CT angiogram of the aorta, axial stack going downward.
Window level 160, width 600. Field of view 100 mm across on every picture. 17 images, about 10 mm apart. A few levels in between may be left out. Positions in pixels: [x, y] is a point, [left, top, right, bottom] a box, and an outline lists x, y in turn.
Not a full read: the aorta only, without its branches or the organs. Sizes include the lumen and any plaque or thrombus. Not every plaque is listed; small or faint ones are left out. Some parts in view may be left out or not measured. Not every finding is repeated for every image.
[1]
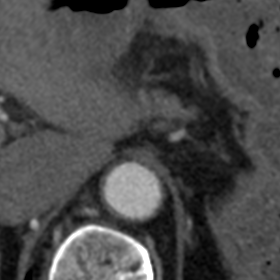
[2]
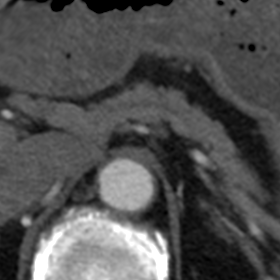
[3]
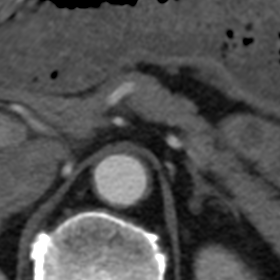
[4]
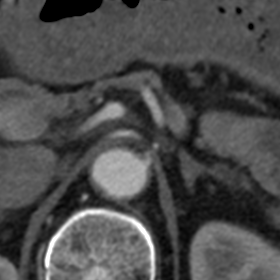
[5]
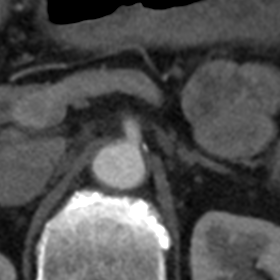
Image 1. Aorta [106, 163, 158, 215]: no aneurysm, dissection or stenosis, measuring 20 by 18 mm.
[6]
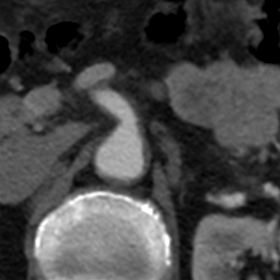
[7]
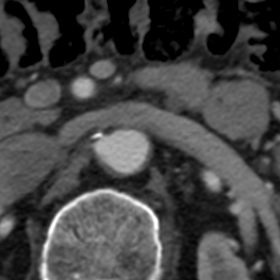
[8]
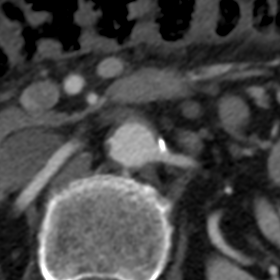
Image 7. Abdominal aorta [99, 132, 147, 172]: no aneurysm, dissection or stenosis, 18 x 15 mm.
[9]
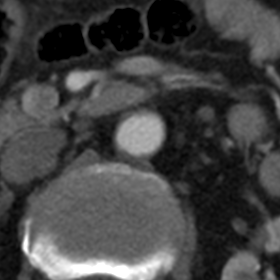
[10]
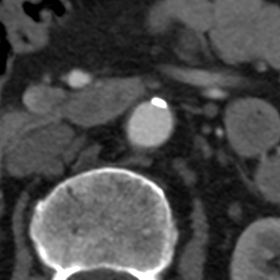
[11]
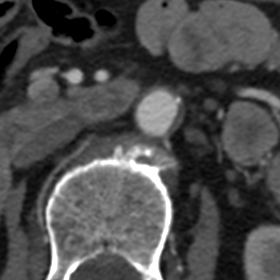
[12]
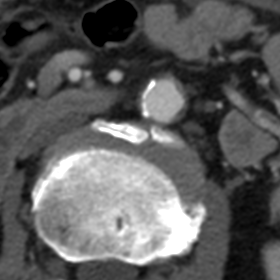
Image 9. Abdominal aorta [119, 117, 160, 151]: not aneurysmal, dissected or narrowed, short axis about 12 mm (oblique cut).
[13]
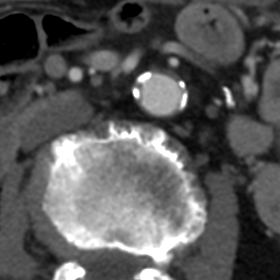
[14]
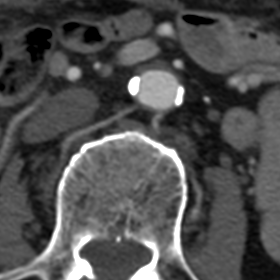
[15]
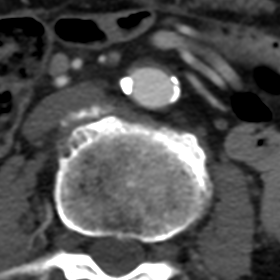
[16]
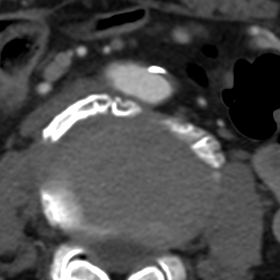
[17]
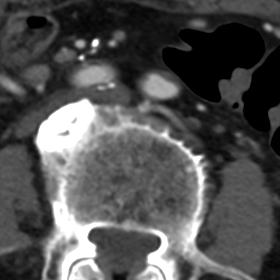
Image 16. Abdominal aorta [117, 64, 167, 101]: no aneurysm, dissection or stenosis, short axis about 13 mm (oblique cut). Calcified plaque: [155, 69], along the left anterior wall.
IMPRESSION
No aneurysm, dissection or stenosis on these images. Atherosclerosis, with calcified and non-calcified wall material.